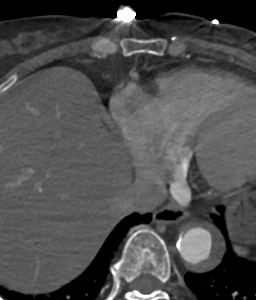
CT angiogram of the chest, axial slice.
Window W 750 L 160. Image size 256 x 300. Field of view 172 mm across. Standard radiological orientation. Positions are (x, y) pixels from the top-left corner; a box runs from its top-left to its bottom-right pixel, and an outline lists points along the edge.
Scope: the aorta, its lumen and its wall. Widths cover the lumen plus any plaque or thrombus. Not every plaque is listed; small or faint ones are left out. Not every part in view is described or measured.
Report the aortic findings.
Descending aorta: outline (193, 220) (205, 220) (212, 223) (219, 230) (224, 241) (224, 253) (221, 260) (214, 267) (207, 270) (193, 270) (186, 267) (179, 260) (174, 247) (179, 230) (186, 223)
- finding: non-enhancing wall thickening beside a narrowed lumen
- size: about 34 mm across
- patent lumen: outline (196, 228) (208, 232) (210, 236) (210, 247) (207, 256) (194, 263) (185, 259) (179, 250) (181, 237) (189, 230), 40% of the cross-section
- wall thickening: (217, 250), around most of the circumference, about 30 HU
- calcified plaque: (177, 244), on the right side